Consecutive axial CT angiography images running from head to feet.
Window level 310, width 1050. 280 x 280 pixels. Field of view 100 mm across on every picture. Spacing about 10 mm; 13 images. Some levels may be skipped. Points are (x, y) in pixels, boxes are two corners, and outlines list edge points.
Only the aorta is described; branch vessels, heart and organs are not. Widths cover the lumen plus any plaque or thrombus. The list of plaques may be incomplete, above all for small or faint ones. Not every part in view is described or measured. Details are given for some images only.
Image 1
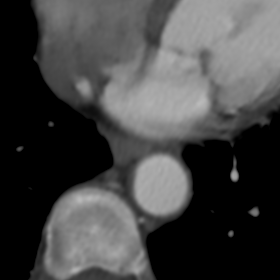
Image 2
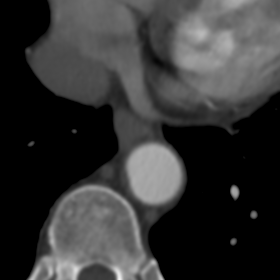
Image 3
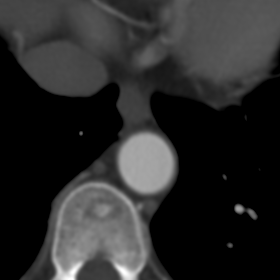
Image 1. Descending thoracic aorta outline (152, 155) (173, 157) (186, 174) (186, 197) (176, 210) (167, 214) (152, 214) (144, 210) (129, 193) (131, 166) (138, 159): not aneurysmal, dissected or narrowed, diameter about 22 mm.
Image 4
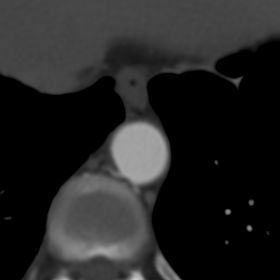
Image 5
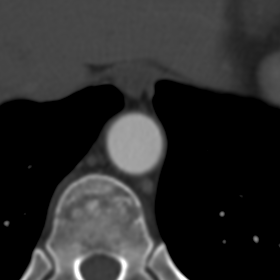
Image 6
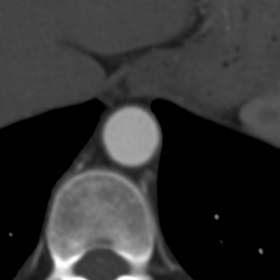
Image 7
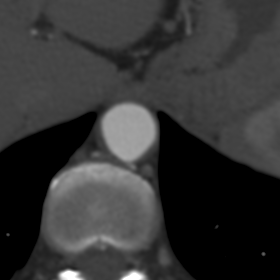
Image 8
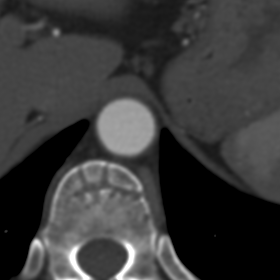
Image 4. Descending thoracic aorta outline (131, 123) (152, 125) (165, 142) (163, 169) (152, 180) (141, 184) (133, 184) (122, 177) (112, 156) (114, 136): not aneurysmal, dissected or narrowed, measuring 22 by 19 mm.
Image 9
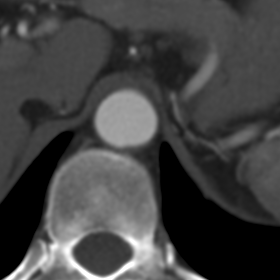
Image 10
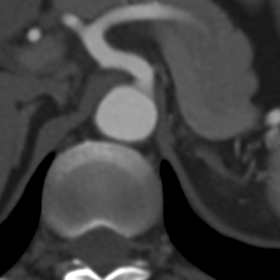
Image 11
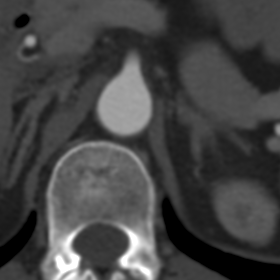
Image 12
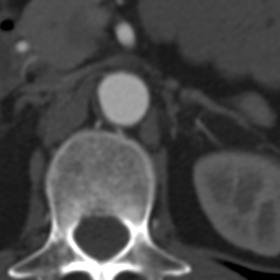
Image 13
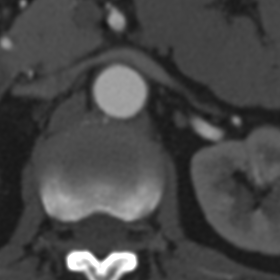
Image 12. Aorta outline (116, 72) (139, 78) (147, 88) (147, 108) (131, 124) (107, 124) (93, 110) (95, 91) (109, 74): single lumen, without aneurysm or stenosis, 20 x 19 mm. Non-calcified wall material: (97, 107), on the right posterior side.
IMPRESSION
No aneurysm, dissection or stenosis on these images. Atherosclerosis, with non-calcified plaque or thrombus.